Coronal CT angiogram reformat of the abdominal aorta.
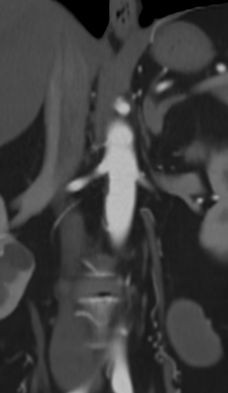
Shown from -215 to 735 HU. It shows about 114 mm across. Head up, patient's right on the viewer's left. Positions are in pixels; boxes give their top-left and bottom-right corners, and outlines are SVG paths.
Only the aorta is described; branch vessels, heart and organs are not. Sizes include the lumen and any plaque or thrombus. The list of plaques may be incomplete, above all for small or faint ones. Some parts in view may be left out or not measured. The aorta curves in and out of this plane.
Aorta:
Abdominal aorta outline M108 126H120L130 131L135 161L138 170L142 173V180L134 194L130 225L121 242H114L107 230L106 202L103 197L107 181L104 179L102 166L107 150L104 144Z: not aneurysmal, dissected or narrowed, greatest width here about 17 mm.
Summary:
No aneurysm, dissection or stenosis here.